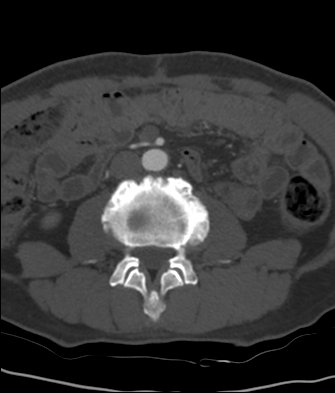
Transverse CT angiography image through the abdomen.
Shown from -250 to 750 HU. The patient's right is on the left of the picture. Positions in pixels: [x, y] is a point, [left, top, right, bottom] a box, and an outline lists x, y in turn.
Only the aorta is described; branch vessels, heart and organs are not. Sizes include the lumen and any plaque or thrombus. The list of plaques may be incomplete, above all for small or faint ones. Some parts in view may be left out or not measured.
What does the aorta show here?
Abdominal aorta: [143, 149, 167, 170]
- finding: single lumen, without aneurysm or stenosis